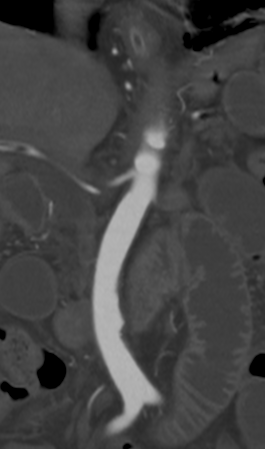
Coronal CT angiography reformat of the abdominal aorta.
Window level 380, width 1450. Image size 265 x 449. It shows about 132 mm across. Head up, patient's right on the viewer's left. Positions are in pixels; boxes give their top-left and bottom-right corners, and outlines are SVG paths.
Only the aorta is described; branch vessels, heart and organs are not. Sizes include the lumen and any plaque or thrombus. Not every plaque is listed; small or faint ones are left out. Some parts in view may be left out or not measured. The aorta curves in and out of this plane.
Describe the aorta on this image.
Abdominal aorta: outline M149 128L165 133V145L157 152L155 197L125 253L116 292L124 321L121 339L160 397L157 403L123 407L95 337L91 299L103 234L133 184L127 174Z
- finding: not aneurysmal, dissected or narrowed
- size: cut off-center by this plane